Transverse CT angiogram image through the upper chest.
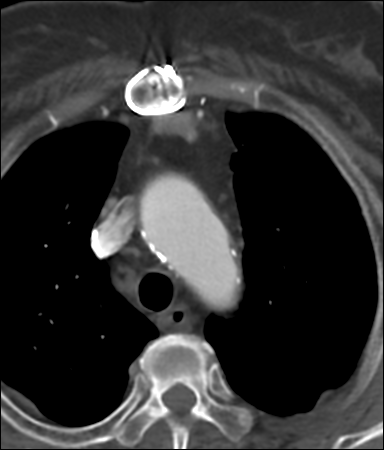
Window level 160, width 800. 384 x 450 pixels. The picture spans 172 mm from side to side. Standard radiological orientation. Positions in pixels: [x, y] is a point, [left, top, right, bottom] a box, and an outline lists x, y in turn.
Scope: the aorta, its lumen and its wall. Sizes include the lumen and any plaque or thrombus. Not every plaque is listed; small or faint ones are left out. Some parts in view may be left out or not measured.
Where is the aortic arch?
Outline [161, 177, 180, 177, 191, 183, 225, 229, 227, 245, 236, 251, 234, 264, 240, 276, 240, 286, 231, 293, 227, 303, 214, 303, 206, 299, 180, 273, 164, 263, 144, 240, 141, 234, 141, 200, 147, 188].
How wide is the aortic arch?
Seen along its length, about 32 mm in width.
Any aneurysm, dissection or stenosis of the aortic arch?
No aneurysm, dissection or stenosis.
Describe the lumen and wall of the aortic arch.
Contrast-filled lumen: near 330 HU. Wall calcification: [162, 257]; [233, 252].